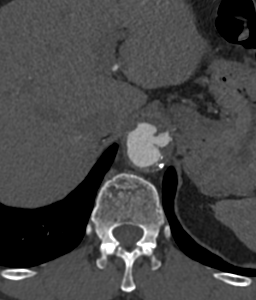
Axial CT angiography image of the aorta.
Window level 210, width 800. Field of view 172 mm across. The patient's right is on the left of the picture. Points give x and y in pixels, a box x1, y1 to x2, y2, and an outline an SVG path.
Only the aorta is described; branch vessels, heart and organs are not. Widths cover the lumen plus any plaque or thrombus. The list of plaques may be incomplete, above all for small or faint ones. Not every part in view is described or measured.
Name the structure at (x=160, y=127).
Non-calcified wall material in the aorta.
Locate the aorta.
x1=127 y1=118 x2=173 y2=171.
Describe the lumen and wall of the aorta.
Contrast-filled lumen: outline M142 123L149 124L155 128L152 134L154 137L166 132L170 138L167 143L162 146L156 143L152 144L158 150V159L145 166H140L133 162L129 157L127 145L129 134L136 129L138 124Z. Non-calcified wall material: (x=149, y=168), on the posterior side; outline M149 118L162 121L168 129L154 136L153 134L156 128L149 123L141 121Z, on the anterior side; outline M169 141L173 144V148L170 157L164 164L161 162L164 157L157 147H162Z, on the left posterior side. Wall calcification: (x=161, y=165), on the left posterior side.
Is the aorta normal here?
Mildly dilated; no dissection or stenosis.
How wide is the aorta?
About 33 mm across.